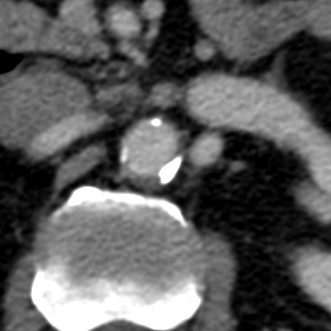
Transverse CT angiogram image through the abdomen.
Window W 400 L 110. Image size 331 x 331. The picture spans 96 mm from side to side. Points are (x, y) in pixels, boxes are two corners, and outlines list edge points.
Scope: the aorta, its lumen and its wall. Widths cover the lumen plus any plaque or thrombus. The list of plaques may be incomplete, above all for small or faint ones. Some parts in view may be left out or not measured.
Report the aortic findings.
Abdominal aorta (124, 118)-(178, 181): single lumen, without aneurysm or stenosis, 18 x 16 mm. Patent lumen: (147, 148). Calcified plaque: (156, 122), along the anterior wall; (167, 173), on the left posterior side.